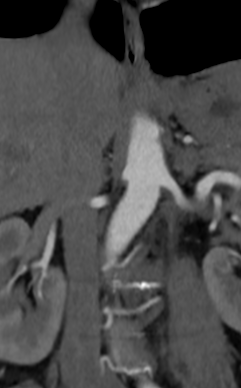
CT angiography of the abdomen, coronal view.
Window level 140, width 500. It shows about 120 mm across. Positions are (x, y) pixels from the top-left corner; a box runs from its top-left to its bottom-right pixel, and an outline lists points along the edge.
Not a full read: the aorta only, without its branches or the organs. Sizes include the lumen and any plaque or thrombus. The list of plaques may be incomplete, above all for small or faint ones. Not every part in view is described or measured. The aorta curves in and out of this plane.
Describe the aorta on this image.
Abdominal aorta outline (138, 120) (155, 125) (158, 131) (155, 141) (159, 145) (162, 160) (158, 189) (154, 204) (147, 216) (120, 249) (111, 249) (109, 238) (112, 222) (128, 191) (129, 149): no aneurysm, dissection or stenosis, greatest width here about 17 mm.